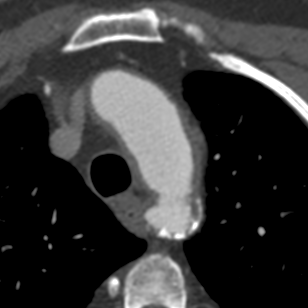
CT angiography of the upper chest, axial slice.
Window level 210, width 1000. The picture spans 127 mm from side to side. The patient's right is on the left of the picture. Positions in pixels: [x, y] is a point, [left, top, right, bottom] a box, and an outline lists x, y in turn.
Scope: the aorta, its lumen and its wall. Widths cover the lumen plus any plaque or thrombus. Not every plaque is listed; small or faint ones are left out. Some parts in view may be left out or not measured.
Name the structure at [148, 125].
Contrast-filled lumen of the aortic arch.
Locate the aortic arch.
Outline [109, 72, 123, 72, 148, 82, 176, 112, 189, 146, 190, 172, 187, 188, 203, 204, 203, 216, 198, 226, 182, 239, 170, 240, 158, 236, 146, 226, 146, 214, 152, 201, 151, 185, 121, 132, 97, 110, 92, 97, 94, 84].
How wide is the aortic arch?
Seen along its length, about 24 mm in width.
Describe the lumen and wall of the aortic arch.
Contrast-filled lumen: near 410 HU. Wall calcification: [195, 225].
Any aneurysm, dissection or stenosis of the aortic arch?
Not aneurysm-sized on this cut, with no dissection or stenosis.